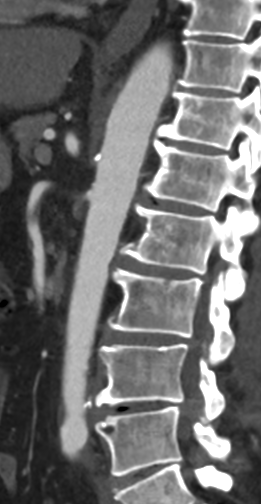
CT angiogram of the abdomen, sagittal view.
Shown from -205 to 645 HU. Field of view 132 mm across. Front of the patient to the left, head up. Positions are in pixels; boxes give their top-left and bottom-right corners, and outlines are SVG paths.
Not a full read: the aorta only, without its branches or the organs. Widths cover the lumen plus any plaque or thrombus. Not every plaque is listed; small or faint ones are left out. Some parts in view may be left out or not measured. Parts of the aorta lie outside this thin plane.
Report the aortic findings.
Aorta from the diaphragm to the abdominal part outline M155 46H165L168 52V90L108 263L89 347L92 359L84 376V392L92 399L85 409L87 436L81 448H63L57 416L64 398L70 301L90 208L86 192L97 177L93 159L102 149L118 95Z: no aneurysm, dissection or stenosis, up to about 22 mm wide on this picture. Non-calcified plaque or thrombus: outline M61 403L65 405V418L59 427L57 416Z. Calcified plaque: (x=89, y=403); (x=98, y=157).